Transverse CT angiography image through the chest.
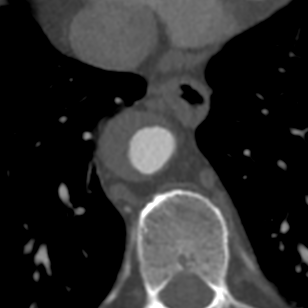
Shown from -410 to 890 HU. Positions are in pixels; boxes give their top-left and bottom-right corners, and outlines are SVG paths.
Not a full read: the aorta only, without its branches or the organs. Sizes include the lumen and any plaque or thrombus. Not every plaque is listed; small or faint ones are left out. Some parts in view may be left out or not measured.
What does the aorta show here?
[{"segment": "descending aorta", "location": "outline M134 111L157 118L173 137L169 158L157 170L141 177L117 170L105 151V138L112 124Z", "finding": "dissection", "true lumen": "(x=151, y=149), along the left wall", "false lumen": "(x=119, y=138), on the right side, about 40 HU"}]